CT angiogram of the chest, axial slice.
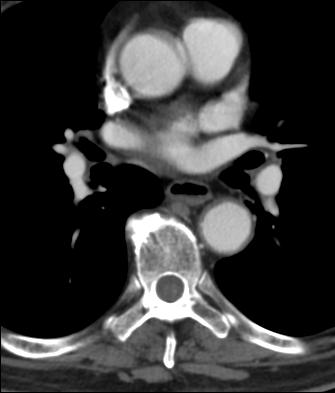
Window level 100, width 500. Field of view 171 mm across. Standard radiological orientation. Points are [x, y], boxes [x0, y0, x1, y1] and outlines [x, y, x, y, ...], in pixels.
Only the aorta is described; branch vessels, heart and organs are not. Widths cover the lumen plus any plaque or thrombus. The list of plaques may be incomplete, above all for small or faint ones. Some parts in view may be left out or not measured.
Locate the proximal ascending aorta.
Outline [138, 35, 154, 35, 173, 45, 180, 45, 184, 50, 184, 73, 171, 89, 160, 95, 139, 93, 123, 75, 122, 51, 126, 44].
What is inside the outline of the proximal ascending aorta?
Contrast-filled lumen: near 220 HU.
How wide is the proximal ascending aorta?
34 x 31 mm.
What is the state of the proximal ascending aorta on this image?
Single lumen, without aneurysm or stenosis.
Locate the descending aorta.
Outline [223, 203, 236, 204, 249, 217, 248, 235, 233, 251, 215, 249, 203, 235, 204, 218, 213, 208].
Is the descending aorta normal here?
No aneurysm, dissection or stenosis.
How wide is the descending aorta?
Measuring 26 by 24 mm.
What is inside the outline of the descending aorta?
Contrast-filled lumen: about 220 HU.